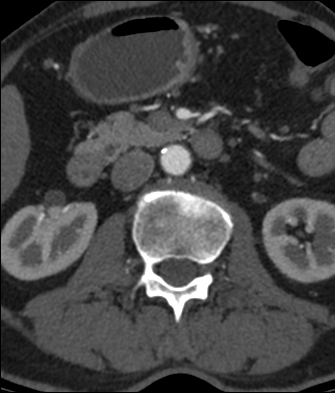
Axial CT angiography image of the abdomen.
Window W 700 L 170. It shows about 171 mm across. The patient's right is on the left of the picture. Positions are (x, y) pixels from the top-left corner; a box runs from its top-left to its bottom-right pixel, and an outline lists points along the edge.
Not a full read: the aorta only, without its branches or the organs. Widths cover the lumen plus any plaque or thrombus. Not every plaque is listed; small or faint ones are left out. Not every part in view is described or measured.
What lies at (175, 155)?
Patent lumen of the abdominal aorta.
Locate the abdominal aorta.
Outline (166, 145) (177, 145) (188, 154) (188, 165) (182, 172) (169, 172) (162, 164) (161, 150).
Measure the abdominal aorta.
Measuring 16 by 14 mm.
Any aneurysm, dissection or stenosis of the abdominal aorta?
Not aneurysmal, dissected or narrowed.
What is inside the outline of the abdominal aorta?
Patent lumen: near 340 HU. Wall calcification: (163, 151), on the right anterior side.